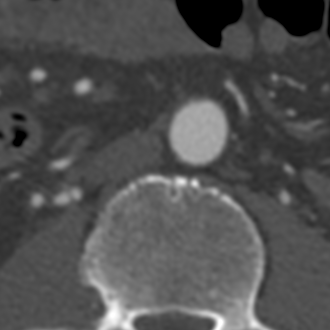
Axial CT angiography image of the abdomen.
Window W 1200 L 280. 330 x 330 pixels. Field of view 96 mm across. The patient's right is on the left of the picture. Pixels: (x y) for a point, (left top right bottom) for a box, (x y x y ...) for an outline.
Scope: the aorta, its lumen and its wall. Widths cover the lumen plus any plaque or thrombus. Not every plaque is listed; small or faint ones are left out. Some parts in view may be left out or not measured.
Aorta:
Abdominal aorta outline (191 102 213 102 226 120 226 139 219 153 205 163 183 161 171 146 174 116): no aneurysm, dissection or stenosis, measuring 19 by 16 mm.
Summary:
No aneurysm, dissection or stenosis here.